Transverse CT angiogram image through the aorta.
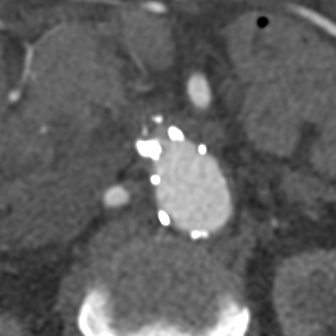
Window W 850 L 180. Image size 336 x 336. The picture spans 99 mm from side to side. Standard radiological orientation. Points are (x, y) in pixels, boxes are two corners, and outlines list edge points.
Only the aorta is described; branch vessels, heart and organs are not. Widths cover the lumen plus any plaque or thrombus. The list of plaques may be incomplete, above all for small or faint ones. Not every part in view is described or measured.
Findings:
Aorta (154, 139)-(231, 238): no aneurysm, dissection or stenosis, about 20 mm wide, cut at a slant. Contrast-filled lumen: about 380 HU. A stent is in place; its struts show as bright spots around the lumen.
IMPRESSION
No aneurysm, dissection or stenosis here.